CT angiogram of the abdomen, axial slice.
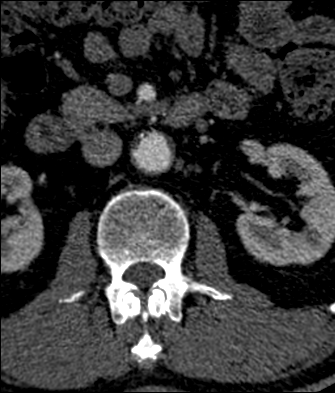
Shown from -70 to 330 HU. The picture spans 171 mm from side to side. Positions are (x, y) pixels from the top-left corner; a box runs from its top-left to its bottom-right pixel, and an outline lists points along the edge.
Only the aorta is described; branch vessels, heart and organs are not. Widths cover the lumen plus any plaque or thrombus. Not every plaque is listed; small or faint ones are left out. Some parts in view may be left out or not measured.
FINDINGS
Abdominal aorta (130, 131)-(173, 172): no aneurysm, dissection or stenosis, diameter about 22 mm. Patent lumen: outline (152, 132) (163, 137) (169, 151) (167, 166) (154, 171) (140, 167) (133, 154) (135, 149) (139, 148) (141, 139), about 190 HU. Non-calcified plaque or thrombus: outline (137, 134) (140, 141) (137, 148) (131, 152) (130, 144), on the right anterior side; (146, 133), on the anterior side; (169, 143), on the left anterior side.
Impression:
No aneurysm, dissection or stenosis here. Atherosclerosis, with non-calcified plaque or thrombus.